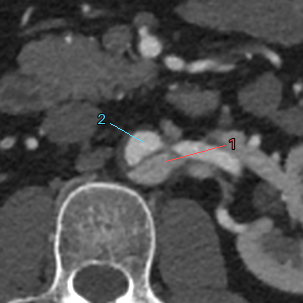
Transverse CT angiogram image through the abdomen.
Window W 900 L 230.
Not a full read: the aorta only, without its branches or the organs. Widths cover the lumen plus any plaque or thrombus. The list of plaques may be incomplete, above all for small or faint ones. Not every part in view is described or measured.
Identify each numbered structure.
1. False lumen of the abdominal aorta.
2. True lumen of the abdominal aorta.
Dissection of the abdominal aorta.